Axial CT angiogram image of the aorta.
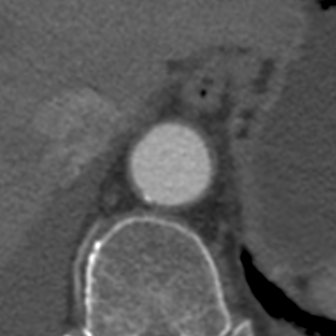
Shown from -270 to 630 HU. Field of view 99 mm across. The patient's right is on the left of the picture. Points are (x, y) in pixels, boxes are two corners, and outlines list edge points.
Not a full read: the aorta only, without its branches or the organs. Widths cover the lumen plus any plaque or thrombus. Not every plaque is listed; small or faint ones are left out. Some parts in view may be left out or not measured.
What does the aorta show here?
Aorta (134, 125)-(208, 203): not aneurysmal, dissected or narrowed, measuring 24 by 22 mm. Lumen: about 300 HU.